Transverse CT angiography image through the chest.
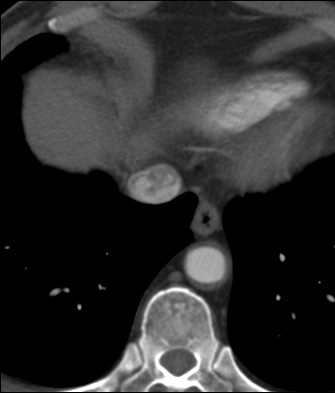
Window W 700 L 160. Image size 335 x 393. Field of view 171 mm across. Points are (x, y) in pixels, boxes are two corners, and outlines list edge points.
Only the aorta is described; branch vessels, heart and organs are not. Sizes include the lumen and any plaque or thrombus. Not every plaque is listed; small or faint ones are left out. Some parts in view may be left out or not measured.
FINDINGS
Descending thoracic aorta outline (198, 242) (213, 242) (222, 245) (230, 255) (228, 277) (216, 289) (191, 286) (183, 276) (182, 254) (190, 245): no aneurysm, dissection or stenosis, measuring 26 by 24 mm. Contrast-filled lumen: (205, 264), about 270 HU. Non-calcified plaque or thrombus: (217, 283), around most of the circumference, near 20 HU.
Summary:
No aneurysm, dissection or stenosis here. Atherosclerosis, with non-calcified plaque or thrombus.